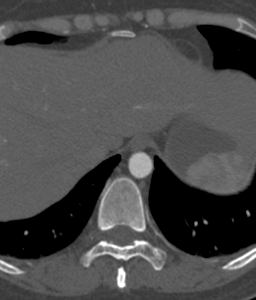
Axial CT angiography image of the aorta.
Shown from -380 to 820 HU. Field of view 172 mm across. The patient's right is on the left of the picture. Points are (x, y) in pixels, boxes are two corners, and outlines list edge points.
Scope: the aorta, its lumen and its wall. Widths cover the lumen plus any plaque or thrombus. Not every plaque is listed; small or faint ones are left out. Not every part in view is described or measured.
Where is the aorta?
Outline (136, 154) (143, 154) (150, 161) (150, 169) (142, 176) (137, 176) (130, 168) (131, 159).
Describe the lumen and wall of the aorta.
Lumen: near 440 HU.
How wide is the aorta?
Measuring 15 by 14 mm.
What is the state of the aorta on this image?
Normal.